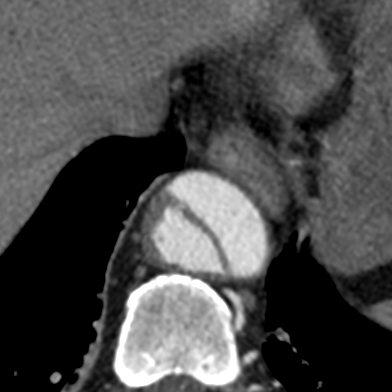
Axial CT angiography image of the aorta.
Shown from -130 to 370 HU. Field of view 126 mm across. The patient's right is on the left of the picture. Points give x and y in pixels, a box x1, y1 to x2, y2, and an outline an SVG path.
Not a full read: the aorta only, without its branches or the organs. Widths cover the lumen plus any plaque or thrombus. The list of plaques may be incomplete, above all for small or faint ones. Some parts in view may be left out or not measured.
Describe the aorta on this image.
Aorta: x1=155 y1=173 x2=267 y2=276
- finding: dissection, with two lumens
- size: short axis about 31 mm (oblique cut)
- true lumen: (x=196, y=262), on the right posterior side, near 260 HU
- false lumen: (x=211, y=185), on the anterior side; (x=236, y=201), on the left anterior side; (x=252, y=223), on the left side